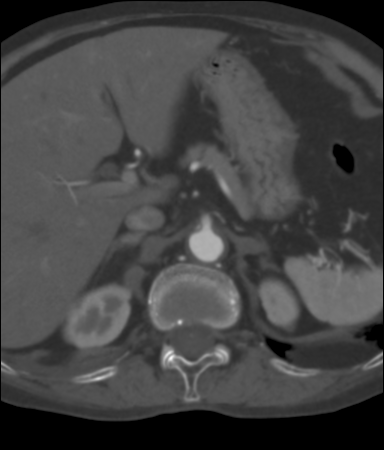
Axial CT angiogram image of the aorta.
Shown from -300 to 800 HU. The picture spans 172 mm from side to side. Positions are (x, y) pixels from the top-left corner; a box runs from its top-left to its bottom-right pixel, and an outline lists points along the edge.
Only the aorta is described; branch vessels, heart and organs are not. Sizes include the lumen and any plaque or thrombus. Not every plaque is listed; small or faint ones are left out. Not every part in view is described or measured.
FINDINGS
Aorta (189, 225)-(222, 261): not aneurysmal, dissected or narrowed, 16 x 14 mm. Contrast-filled lumen: about 450 HU.
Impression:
No aneurysm, dissection or stenosis here.